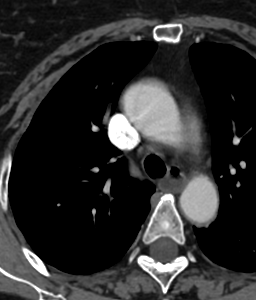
Axial CT angiogram image of the chest.
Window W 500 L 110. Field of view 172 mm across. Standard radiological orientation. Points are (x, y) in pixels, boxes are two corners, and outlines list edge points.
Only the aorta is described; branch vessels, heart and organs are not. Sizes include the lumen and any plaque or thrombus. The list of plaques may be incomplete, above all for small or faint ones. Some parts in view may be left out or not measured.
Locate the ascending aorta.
(121, 79)-(187, 146).
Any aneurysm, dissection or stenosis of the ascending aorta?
No dissection or stenosis seen; the true width is hard to judge on this cut.
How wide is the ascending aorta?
About 33 mm wide, cut at a slant.
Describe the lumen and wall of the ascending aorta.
Patent lumen: near 210 HU.
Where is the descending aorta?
(180, 176)-(217, 222).
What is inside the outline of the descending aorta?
Patent lumen: about 200 HU.
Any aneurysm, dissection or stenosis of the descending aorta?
Not aneurysmal, dissected or narrowed.
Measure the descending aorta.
About 25 mm wide, cut at a slant.